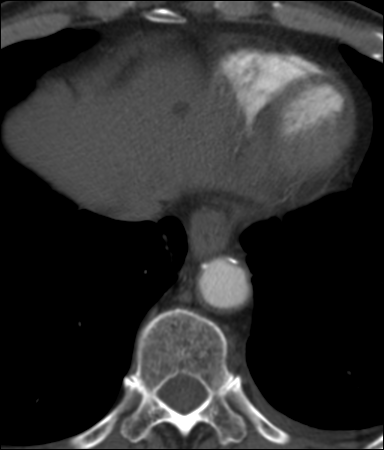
CT angiogram of the aorta, axial slice.
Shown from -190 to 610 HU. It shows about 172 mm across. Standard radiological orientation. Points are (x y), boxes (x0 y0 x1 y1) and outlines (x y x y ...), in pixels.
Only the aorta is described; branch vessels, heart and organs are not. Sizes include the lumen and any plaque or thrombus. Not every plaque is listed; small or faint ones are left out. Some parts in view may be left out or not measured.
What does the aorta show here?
Aorta outline (220 254 235 254 241 257 251 272 251 297 243 308 235 312 212 311 201 303 195 293 195 270 207 258): not aneurysmal, dissected or narrowed, measuring 27 by 26 mm. Patent lumen: outline (213 260 224 260 230 266 243 271 246 295 242 302 232 306 217 306 204 297 200 279 203 273 212 268). Non-calcified wall material: (204 302), along the right posterior wall; (244 266), on the left anterior side. Calcified plaque: (233 261), along the anterior wall.